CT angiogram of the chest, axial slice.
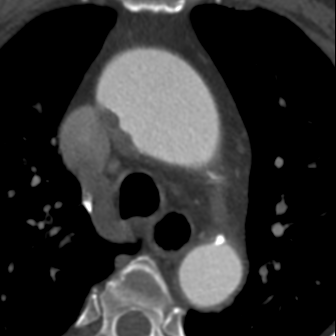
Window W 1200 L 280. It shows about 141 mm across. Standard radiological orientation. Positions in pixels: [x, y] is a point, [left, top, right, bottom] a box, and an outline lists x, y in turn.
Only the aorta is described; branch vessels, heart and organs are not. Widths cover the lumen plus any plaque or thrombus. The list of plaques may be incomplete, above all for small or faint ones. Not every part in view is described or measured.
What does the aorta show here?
Ascending aorta [96, 48, 226, 193]: aneurysm, short axis about 44 mm (oblique cut). Contrast-filled lumen: about 480 HU. Non-calcified plaque or thrombus: [112, 130], on the right posterior side.
Descending aorta [179, 232, 242, 306]: single lumen, without aneurysm or stenosis, short axis about 25 mm (oblique cut). Wall calcification: [220, 240], on the anterior side.